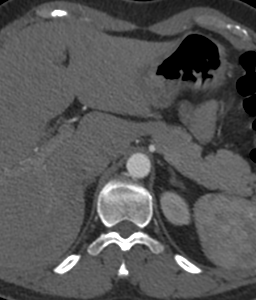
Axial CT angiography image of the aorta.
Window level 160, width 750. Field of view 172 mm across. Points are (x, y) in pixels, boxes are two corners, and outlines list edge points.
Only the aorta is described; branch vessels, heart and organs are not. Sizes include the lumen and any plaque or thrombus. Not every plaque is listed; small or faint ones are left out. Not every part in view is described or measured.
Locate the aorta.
Outline (134, 154) (144, 155) (149, 162) (148, 171) (142, 176) (133, 176) (127, 167) (128, 160).
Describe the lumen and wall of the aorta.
Lumen: near 300 HU.
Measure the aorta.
Diameter about 16 mm.
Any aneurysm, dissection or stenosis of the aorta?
Unremarkable.